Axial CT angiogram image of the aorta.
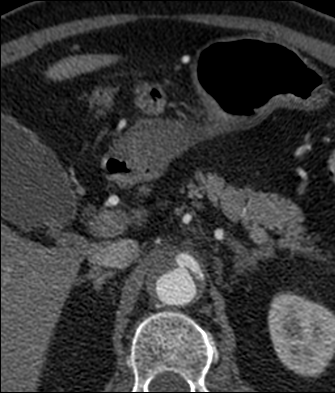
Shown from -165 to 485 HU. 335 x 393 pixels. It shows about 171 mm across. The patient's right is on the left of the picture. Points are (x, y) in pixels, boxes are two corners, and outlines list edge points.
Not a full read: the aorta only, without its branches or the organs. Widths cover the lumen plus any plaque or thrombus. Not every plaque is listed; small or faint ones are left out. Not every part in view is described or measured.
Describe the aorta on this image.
Aorta (147, 254)-(202, 309): dissection, with two lumens, diameter about 29 mm. True lumen: outline (180, 254) (188, 257) (183, 264) (192, 278) (195, 293) (186, 303) (164, 303) (157, 294) (157, 290) (160, 288) (156, 283) (164, 274) (178, 268). False lumen: outline (171, 255) (177, 255) (178, 266) (164, 273) (156, 281) (155, 290) (156, 295) (164, 304) (178, 305) (177, 309) (159, 306) (149, 296) (147, 290) (147, 279) (151, 270) (162, 259), on the right side; outline (189, 259) (198, 266) (202, 275) (201, 292) (192, 304) (189, 302) (197, 290) (193, 278) (186, 269), on the left side.